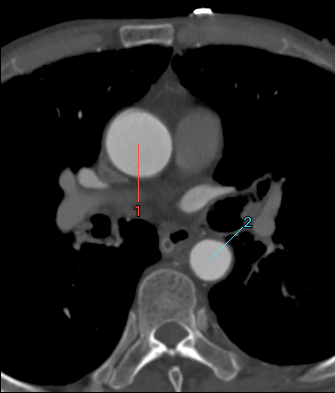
CT angiogram of the chest, axial slice.
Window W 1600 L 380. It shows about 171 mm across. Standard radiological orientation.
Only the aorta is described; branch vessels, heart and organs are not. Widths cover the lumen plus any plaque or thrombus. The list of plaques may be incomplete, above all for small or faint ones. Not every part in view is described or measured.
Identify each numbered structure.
1. Contrast-filled lumen of the ascending aorta.
2. Contrast-filled lumen of the descending aorta.
Borderline calibre of the ascending aorta.